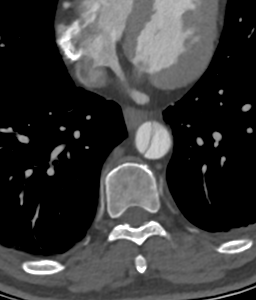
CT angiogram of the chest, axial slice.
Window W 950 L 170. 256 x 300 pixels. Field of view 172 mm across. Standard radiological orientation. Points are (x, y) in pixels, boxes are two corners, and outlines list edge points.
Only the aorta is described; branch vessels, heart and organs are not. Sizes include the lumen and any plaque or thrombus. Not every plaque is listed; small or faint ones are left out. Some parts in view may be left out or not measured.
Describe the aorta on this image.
Descending thoracic aorta (135, 121)-(170, 158): dissected, with a true and a false lumen, 26 x 24 mm. True lumen: (143, 135), on the right anterior side, near 410 HU. False lumen: outline (154, 123) (158, 123) (160, 127) (162, 125) (166, 129) (170, 137) (170, 146) (162, 156) (158, 158) (147, 158) (143, 154) (152, 140), along the left posterior wall, near 420 HU.